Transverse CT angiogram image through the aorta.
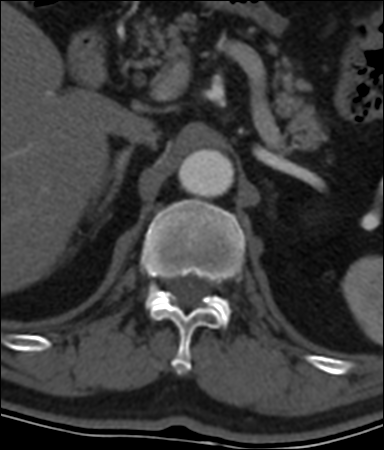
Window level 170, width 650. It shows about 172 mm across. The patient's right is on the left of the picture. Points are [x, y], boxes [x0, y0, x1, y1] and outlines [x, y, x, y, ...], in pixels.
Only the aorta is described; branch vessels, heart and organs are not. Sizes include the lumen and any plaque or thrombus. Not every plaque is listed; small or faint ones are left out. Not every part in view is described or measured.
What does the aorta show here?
Aorta: [180, 150, 231, 195]
- finding: single lumen, without aneurysm or stenosis
- size: measuring 24 by 20 mm